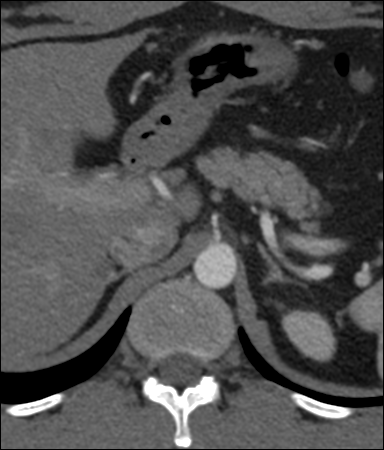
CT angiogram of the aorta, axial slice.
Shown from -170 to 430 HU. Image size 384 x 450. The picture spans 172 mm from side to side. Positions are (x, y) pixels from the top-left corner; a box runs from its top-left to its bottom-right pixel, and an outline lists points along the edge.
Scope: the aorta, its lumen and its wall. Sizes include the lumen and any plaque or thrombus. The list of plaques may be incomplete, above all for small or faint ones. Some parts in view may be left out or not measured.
Findings:
Aorta (195, 245)-(234, 285): normal, measuring 20 by 17 mm.
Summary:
Normal aorta here.